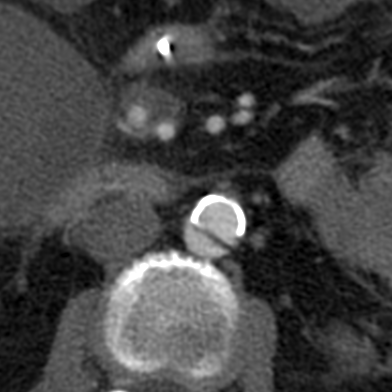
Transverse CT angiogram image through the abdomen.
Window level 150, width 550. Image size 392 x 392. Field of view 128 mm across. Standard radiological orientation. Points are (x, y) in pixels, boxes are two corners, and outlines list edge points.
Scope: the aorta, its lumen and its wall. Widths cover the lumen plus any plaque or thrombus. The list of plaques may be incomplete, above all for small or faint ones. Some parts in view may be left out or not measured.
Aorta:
Abdominal aorta outline (205, 195) (230, 195) (241, 205) (245, 216) (241, 238) (218, 257) (207, 257) (184, 238) (187, 219): dissection, 22 x 18 mm. True lumen: outline (217, 203) (226, 203) (231, 208) (229, 214) (235, 218) (231, 223) (234, 243) (226, 243) (211, 230) (199, 227) (201, 216) (208, 215) (211, 206), about 250 HU. False lumen: (198, 241), along the right posterior wall, near 230 HU. Calcified plaque: (208, 199), on the anterior side.
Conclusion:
Dissection of the abdominal aorta. Aortic wall calcification.